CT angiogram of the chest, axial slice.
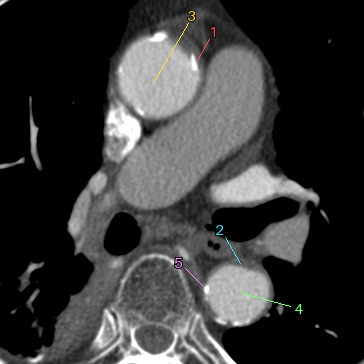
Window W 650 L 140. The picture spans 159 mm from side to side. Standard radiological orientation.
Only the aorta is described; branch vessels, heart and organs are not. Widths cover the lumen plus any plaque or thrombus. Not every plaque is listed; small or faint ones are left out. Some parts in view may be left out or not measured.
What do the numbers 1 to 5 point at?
1. Wall calcification in the ascending aorta.
2. Non-calcified wall material in the descending thoracic aorta.
3. Contrast-filled lumen of the ascending aorta.
4. Contrast-filled lumen of the descending thoracic aorta.
5. Wall calcification in the descending thoracic aorta.
Borderline calibre of the ascending aorta. Atherosclerosis, with calcified and non-calcified wall material.